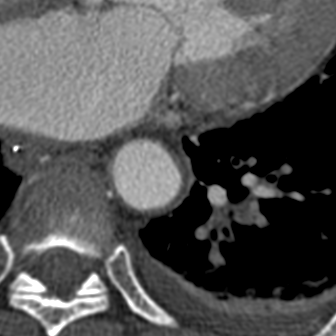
Axial CT angiography image of the chest.
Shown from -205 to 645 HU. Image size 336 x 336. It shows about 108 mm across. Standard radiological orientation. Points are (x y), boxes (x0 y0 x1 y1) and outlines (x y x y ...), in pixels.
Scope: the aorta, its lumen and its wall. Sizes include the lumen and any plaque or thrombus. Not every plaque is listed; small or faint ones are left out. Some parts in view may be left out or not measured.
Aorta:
Descending thoracic aorta (113 142 179 208): not aneurysmal, dissected or narrowed, 23 x 20 mm.
IMPRESSION
No aneurysm, dissection or stenosis here.